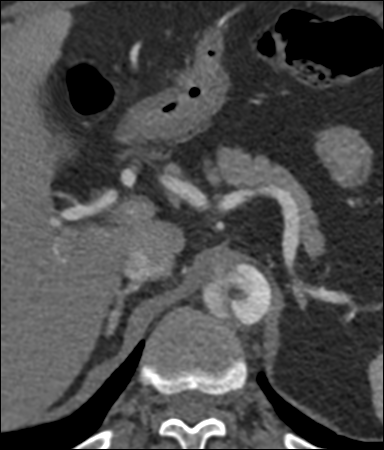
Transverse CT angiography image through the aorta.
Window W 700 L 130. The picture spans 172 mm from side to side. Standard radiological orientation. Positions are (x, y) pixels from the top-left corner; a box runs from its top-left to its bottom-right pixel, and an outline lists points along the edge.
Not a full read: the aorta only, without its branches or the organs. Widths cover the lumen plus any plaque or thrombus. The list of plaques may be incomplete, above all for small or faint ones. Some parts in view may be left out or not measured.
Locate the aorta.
(204, 264)-(269, 324).
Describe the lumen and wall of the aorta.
True lumen: outline (210, 284) (217, 286) (215, 291) (221, 299) (219, 307) (224, 312) (222, 317) (216, 315) (204, 299) (204, 293), on the right side. False lumen: (258, 297), on the left side, near 280 HU. Non-calcified wall material: (231, 291).
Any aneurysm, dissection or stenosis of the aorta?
Dissected, with a true and a false lumen.
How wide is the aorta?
29 x 27 mm.